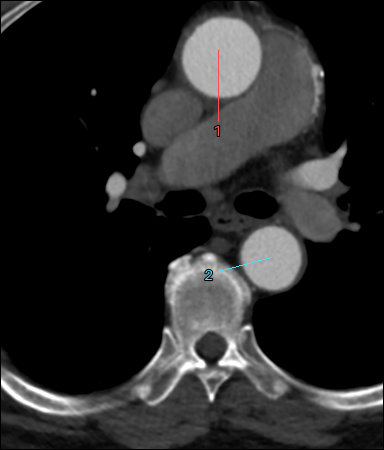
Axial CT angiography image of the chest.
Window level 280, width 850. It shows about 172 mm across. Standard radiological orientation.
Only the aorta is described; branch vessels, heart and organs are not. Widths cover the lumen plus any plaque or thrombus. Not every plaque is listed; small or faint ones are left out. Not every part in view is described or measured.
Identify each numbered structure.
1. Patent lumen of the ascending aorta.
2. Patent lumen of the descending aorta.
Borderline calibre of the ascending aorta.